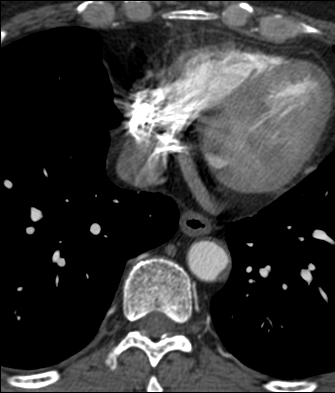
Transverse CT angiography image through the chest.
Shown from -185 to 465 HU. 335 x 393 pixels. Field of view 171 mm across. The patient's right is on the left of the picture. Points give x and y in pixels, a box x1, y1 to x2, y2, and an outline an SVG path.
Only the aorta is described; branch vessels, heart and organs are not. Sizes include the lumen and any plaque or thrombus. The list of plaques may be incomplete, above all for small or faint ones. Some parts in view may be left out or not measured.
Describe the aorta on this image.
Descending thoracic aorta: x1=190 y1=242 x2=226 y2=279
- finding: no aneurysm, dissection or stenosis
- size: about 19 mm across